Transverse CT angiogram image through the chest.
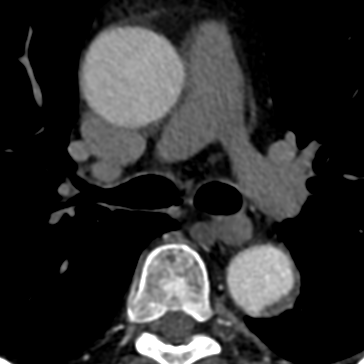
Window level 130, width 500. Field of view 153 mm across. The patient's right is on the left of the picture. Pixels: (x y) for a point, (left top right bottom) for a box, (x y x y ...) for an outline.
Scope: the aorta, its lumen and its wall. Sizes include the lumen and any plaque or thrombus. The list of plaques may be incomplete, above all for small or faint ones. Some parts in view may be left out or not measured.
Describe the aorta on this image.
Ascending aorta (82 28 184 127): mild dilatation, about 43 mm across. Lumen: about 190 HU.
Descending thoracic aorta (228 241 299 315): non-enhancing wall thickening beside the lumen, 32 x 29 mm. Lumen: outline (261 246 273 247 288 259 292 283 278 299 263 305 255 313 247 310 234 298 228 275 236 257), taking 75% of the vessel's area. Wall thickening: outline (292 262 299 275 299 287 294 299 279 312 259 315 258 311 263 306 278 300 292 287), along the left posterior wall.